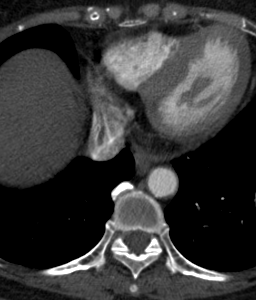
Axial CT angiography image of the chest.
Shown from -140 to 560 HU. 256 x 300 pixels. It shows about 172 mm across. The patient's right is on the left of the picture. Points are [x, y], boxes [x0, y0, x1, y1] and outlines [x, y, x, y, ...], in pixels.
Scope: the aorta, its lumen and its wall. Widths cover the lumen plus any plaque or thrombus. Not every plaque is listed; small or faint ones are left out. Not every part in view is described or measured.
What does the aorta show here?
[{"segment": "descending aorta", "location": "outline [158, 168, 169, 170, 175, 178, 174, 189, 161, 196, 156, 196, 149, 187, 150, 175]", "finding": "single lumen, without aneurysm or stenosis", "size": "about 19 mm across"}]